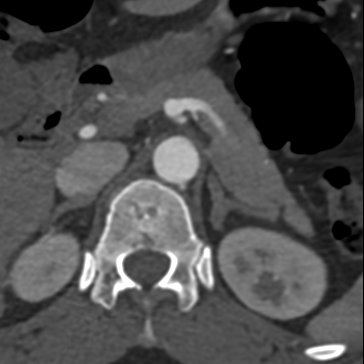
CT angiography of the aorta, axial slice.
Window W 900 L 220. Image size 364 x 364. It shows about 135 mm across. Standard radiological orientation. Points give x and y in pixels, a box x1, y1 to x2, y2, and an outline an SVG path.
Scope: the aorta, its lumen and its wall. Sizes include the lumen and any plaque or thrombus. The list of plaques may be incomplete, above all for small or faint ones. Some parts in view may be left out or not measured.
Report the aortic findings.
Aorta x1=154 y1=137 x2=198 y2=182: normal, 17 x 17 mm.